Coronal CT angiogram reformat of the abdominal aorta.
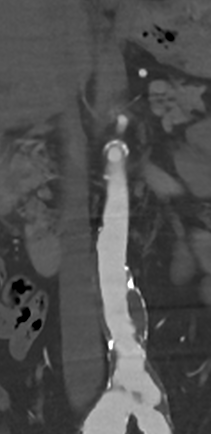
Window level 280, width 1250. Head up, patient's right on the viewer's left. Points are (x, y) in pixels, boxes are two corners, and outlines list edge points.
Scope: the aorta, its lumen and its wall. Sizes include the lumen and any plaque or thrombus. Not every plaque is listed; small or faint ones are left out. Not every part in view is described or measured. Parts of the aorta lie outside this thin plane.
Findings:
Abdominal aorta (97, 147)-(127, 258): not aneurysmal, dissected or narrowed, cut off-center by this plane.
Abdominal aorta (93, 259)-(147, 341): stenosis. Contrast-filled lumen: (114, 298), about 500 HU. Non-calcified plaque or thrombus: (103, 324); (135, 311). Wall calcification: (111, 340); (130, 284).
Abdominal aorta (93, 340)-(168, 410): no aneurysm, dissection or stenosis. Contrast-filled lumen: outline (117, 341) (133, 341) (138, 349) (143, 371) (147, 373) (159, 391) (159, 400) (156, 404) (152, 402) (150, 404) (152, 410) (96, 409) (100, 402) (99, 399) (109, 391) (122, 393) (127, 391) (123, 384) (119, 384) (113, 378) (119, 358) (116, 348), about 490 HU. Non-calcified plaque or thrombus: (111, 366); (162, 406). Wall calcification: (110, 344); (138, 346).
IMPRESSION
Stenosis of the abdominal aorta. Calcified and non-calcified wall material.